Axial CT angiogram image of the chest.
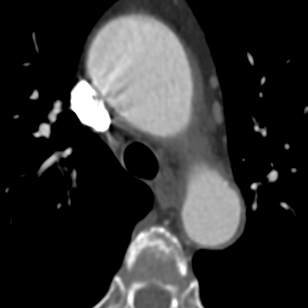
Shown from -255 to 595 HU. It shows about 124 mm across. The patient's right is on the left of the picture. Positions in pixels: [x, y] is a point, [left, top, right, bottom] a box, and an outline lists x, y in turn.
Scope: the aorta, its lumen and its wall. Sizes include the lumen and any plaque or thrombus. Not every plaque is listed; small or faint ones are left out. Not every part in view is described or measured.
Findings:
Ascending aorta [88, 17, 191, 135]: borderline calibre; not dissected or narrowed, short axis about 38 mm (oblique cut). Patent lumen: near 360 HU.
Descending thoracic aorta [182, 169, 239, 244]: single lumen, without aneurysm or stenosis, short axis about 23 mm (oblique cut).
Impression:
Borderline calibre of the ascending aorta.